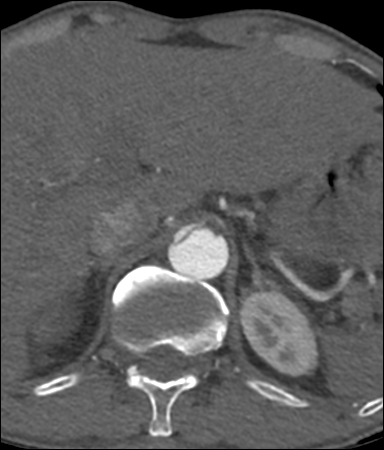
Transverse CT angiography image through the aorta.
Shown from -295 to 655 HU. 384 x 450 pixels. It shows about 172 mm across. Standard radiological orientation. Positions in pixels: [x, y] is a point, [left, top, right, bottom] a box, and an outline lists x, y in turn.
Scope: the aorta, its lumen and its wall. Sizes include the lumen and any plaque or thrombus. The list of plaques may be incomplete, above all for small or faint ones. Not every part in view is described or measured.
FINDINGS
Aorta outline [188, 225, 207, 228, 213, 234, 221, 236, 227, 246, 225, 266, 216, 275, 199, 282, 186, 281, 179, 275, 168, 255, 174, 236]: dissection, 26 x 25 mm. True lumen: outline [188, 225, 191, 225, 191, 230, 178, 241, 178, 245, 174, 245, 174, 236], on the right anterior side. False lumen: outline [196, 233, 210, 233, 213, 240, 221, 240, 224, 243, 224, 257, 227, 261, 216, 275, 204, 278, 203, 281, 190, 282, 173, 268, 168, 249, 170, 246, 180, 246], about 500 HU.
Conclusion:
Dissection of the aorta.